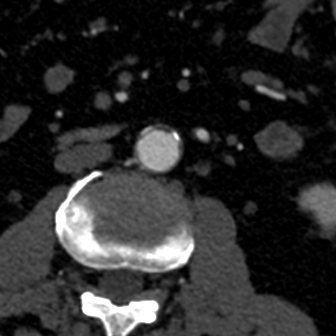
CT angiography of the abdomen, axial slice.
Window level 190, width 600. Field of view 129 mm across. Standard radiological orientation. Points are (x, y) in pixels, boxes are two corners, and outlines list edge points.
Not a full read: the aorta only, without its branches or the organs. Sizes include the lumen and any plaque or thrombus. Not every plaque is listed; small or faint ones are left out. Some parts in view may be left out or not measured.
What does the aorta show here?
Abdominal aorta: (131, 123)-(179, 169)
- finding: not aneurysmal, dissected or narrowed
- size: measuring 19 by 18 mm
- patent lumen: outline (153, 131) (171, 132) (177, 142) (177, 157) (165, 169) (152, 169) (140, 160) (138, 143)
- non-calcified wall material: (161, 127), on the anterior side
- calcified plaque: (176, 136), on the left anterior side